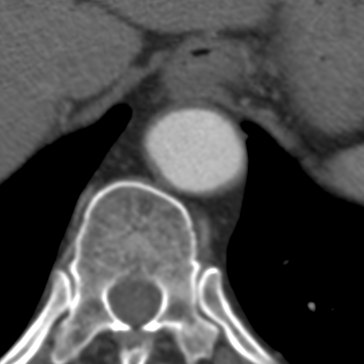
CT angiography of the aorta, axial slice.
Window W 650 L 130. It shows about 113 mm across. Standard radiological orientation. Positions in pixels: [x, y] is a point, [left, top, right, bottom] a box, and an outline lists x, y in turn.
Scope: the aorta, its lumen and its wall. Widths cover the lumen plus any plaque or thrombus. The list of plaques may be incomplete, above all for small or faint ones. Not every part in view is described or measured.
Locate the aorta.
[147, 109, 242, 192].
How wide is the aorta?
Measuring 30 by 25 mm.
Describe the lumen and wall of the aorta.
Patent lumen: near 270 HU.
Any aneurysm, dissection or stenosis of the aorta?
No aneurysm, dissection or stenosis.